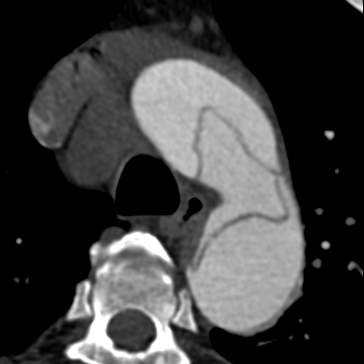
Transverse CT angiography image through the upper chest.
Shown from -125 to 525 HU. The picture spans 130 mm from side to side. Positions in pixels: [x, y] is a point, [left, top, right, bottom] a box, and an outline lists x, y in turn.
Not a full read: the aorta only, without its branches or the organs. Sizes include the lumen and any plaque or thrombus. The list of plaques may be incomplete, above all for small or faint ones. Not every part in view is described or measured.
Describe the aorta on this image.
[{"segment": "aortic arch", "location": "outline [167, 59, 192, 59, 238, 85, 265, 113, 275, 135, 280, 172, 301, 226, 303, 259, 292, 300, 252, 332, 212, 323, 197, 306, 187, 281, 187, 266, 197, 253, 210, 213, 221, 201, 219, 192, 177, 171, 142, 131, 133, 112, 135, 80, 147, 66]", "finding": "dissection, with two lumens", "size": "cut lengthwise, about 37 mm wide", "true lumen": "outline [199, 110, 220, 122, 242, 162, 267, 170, 284, 208, 284, 223, 276, 231, 248, 229, 244, 220, 250, 214, 238, 216, 219, 231, 204, 229, 223, 198, 201, 180, 204, 157, 189, 136, 191, 120], about 310 HU", "false lumen": "[244, 280], about 320 HU"}]